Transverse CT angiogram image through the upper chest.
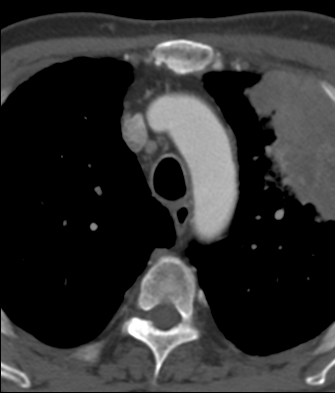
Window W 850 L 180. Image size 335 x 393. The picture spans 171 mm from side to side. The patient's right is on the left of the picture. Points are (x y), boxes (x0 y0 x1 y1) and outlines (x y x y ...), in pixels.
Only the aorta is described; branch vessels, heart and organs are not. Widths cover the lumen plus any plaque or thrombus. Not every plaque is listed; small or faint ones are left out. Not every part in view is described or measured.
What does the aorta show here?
Aortic arch outline (162 97 194 98 209 109 226 135 233 166 235 194 227 218 210 235 203 235 195 223 193 175 185 156 168 129 155 129 149 122 149 112 152 106): no aneurysm, dissection or stenosis, cut lengthwise, about 24 mm wide. Lumen: about 330 HU.